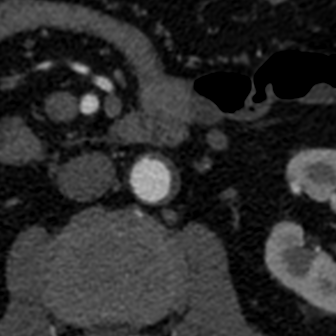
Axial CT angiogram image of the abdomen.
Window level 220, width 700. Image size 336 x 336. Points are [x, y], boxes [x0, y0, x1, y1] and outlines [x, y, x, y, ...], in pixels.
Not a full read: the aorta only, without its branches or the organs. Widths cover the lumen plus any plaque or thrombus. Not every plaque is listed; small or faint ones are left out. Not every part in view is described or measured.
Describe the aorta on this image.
Abdominal aorta [128, 154, 175, 202]: single lumen, without aneurysm or stenosis. Patent lumen: [151, 179], near 330 HU. Non-calcified plaque or thrombus: outline [147, 154, 161, 154, 173, 164, 175, 187, 170, 195, 166, 193, 169, 171, 159, 160, 149, 160], on the left anterior side, about 60 HU.